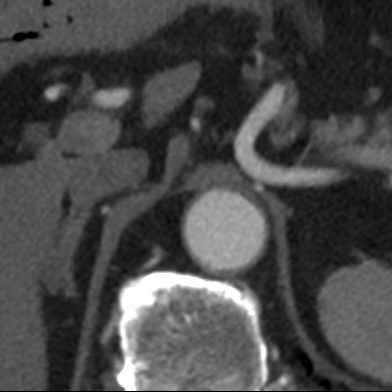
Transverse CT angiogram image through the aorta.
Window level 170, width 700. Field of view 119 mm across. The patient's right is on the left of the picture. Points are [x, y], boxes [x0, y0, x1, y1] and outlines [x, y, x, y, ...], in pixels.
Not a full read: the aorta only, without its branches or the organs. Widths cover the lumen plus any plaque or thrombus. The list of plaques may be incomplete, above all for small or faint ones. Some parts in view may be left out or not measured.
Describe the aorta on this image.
Aorta: [188, 194, 262, 268]
- finding: no aneurysm, dissection or stenosis
- size: diameter about 23 mm